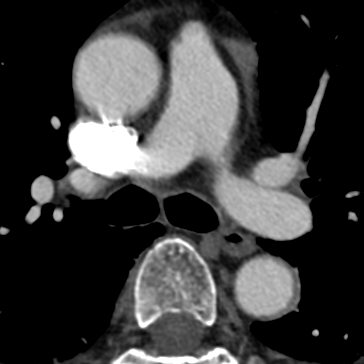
Transverse CT angiography image through the chest.
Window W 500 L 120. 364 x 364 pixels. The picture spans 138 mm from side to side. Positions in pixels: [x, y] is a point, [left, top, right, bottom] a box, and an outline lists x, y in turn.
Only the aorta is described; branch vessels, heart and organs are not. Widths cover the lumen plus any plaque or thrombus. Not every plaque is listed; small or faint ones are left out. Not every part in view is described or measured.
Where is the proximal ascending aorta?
[76, 38, 157, 119].
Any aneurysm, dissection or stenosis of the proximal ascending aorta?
Not aneurysmal, dissected or narrowed.
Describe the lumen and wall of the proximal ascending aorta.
Contrast-filled lumen: near 220 HU.
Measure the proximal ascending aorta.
31 x 31 mm.
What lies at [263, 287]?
Contrast-filled lumen of the descending aorta.
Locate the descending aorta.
[236, 256, 298, 317].
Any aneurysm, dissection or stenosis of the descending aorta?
Single lumen, without aneurysm or stenosis.
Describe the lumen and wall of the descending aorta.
Contrast-filled lumen: outline [267, 259, 289, 273, 291, 295, 286, 306, 272, 313, 256, 314, 241, 304, 237, 295, 237, 278, 248, 263], about 220 HU. Non-calcified wall material: outline [275, 258, 286, 261, 297, 276, 297, 297, 290, 307, 287, 302, 292, 295, 292, 279, 290, 273, 274, 261], on the left side.
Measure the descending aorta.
Diameter about 24 mm.